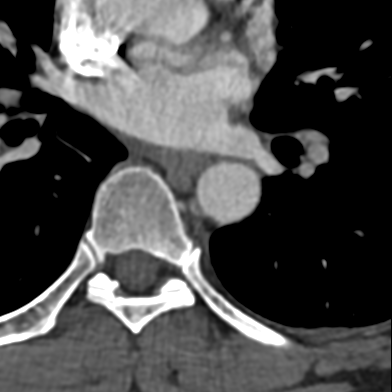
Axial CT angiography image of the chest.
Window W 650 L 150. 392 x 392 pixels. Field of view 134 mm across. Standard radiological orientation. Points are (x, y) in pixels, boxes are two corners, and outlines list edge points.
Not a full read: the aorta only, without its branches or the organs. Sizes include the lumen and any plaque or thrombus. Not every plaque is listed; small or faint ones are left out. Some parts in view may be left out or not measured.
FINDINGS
Descending aorta outline (220, 163) (242, 165) (250, 169) (258, 181) (258, 197) (252, 209) (232, 221) (219, 221) (207, 213) (198, 200) (200, 177): single lumen, without aneurysm or stenosis, 21 x 20 mm.
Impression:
No aneurysm, dissection or stenosis here.